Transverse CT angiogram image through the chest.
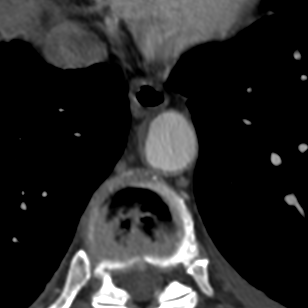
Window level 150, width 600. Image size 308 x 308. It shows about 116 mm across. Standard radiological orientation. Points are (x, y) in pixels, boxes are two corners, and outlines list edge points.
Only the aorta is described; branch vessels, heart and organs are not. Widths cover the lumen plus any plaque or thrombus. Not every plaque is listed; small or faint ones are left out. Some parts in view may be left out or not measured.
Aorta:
Descending aorta outline (160, 113) (178, 113) (193, 132) (193, 158) (182, 171) (155, 171) (144, 164) (138, 151) (138, 135) (144, 122): single lumen, without aneurysm or stenosis, 23 x 21 mm. Non-calcified wall material: outline (151, 117) (153, 119) (144, 142) (144, 156) (141, 157) (138, 135) (144, 122), on the right side, near 20 HU.
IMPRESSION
No aneurysm, dissection or stenosis here. Atherosclerosis, with non-calcified plaque or thrombus.